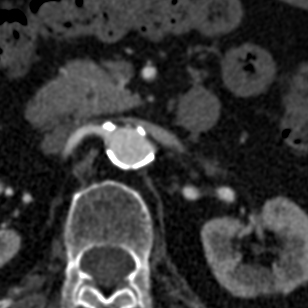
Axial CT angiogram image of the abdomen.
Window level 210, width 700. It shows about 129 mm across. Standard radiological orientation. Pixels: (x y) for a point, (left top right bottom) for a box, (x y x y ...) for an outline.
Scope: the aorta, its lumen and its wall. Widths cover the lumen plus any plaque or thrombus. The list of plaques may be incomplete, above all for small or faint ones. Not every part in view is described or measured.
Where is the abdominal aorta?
(105 127 155 169).
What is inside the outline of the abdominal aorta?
Patent lumen: (127 146). Wall calcification: (111 127), along the right anterior wall; (141 131), on the left anterior side; (149 158), on the left posterior side.
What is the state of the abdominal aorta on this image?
Single lumen, without aneurysm or stenosis.
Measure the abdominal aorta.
22 x 18 mm.